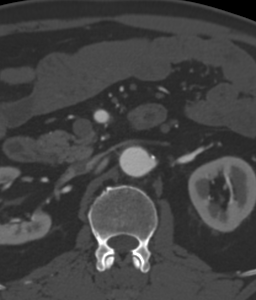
Transverse CT angiography image through the abdomen.
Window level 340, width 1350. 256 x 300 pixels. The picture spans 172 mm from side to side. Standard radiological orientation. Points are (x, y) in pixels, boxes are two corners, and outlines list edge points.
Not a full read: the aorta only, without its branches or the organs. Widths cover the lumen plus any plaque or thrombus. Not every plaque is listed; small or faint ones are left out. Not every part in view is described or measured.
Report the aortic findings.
Abdominal aorta (119, 146)-(155, 176): no aneurysm, dissection or stenosis, 24 x 20 mm. Patent lumen: about 510 HU.